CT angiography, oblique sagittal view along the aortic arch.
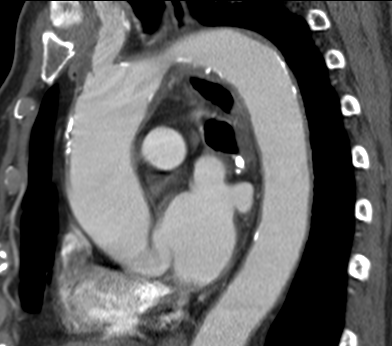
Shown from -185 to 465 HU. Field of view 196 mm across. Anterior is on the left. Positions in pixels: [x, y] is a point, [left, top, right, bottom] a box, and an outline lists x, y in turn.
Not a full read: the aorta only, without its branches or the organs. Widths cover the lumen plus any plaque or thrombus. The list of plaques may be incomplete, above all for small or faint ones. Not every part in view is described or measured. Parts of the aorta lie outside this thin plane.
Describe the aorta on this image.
Aorta from the ascending part to the descending thoracic part [65, 28, 308, 345]: borderline in width in the ascending part, below aneurysm size; no dissection or stenosis, greatest width here about 35 mm. Non-calcified plaque or thrombus: [81, 81]; [151, 106]. Wall calcification: [69, 128]; [123, 64]; [180, 59]; [256, 236]; [282, 64]; [294, 90].